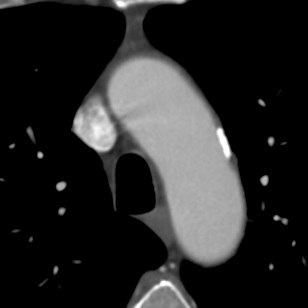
Axial CT angiography image of the upper chest.
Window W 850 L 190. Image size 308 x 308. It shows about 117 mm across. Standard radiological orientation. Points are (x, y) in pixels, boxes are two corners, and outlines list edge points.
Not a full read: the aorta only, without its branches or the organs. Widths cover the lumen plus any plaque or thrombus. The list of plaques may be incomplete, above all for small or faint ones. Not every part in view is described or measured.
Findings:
Aortic arch outline (136, 60) (149, 60) (169, 68) (202, 104) (210, 123) (223, 132) (228, 143) (230, 160) (226, 169) (237, 187) (240, 219) (233, 242) (219, 256) (196, 256) (183, 245) (174, 225) (166, 180) (158, 163) (111, 106) (109, 88) (113, 77) (120, 68): not aneurysmal, dissected or narrowed, cut lengthwise, about 27 mm wide. Patent lumen: about 340 HU. Wall calcification: (223, 140).
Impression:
No aneurysm, dissection or stenosis here. Atherosclerosis, with aortic wall calcification.